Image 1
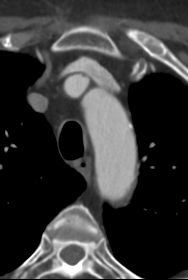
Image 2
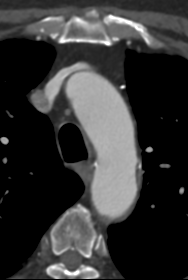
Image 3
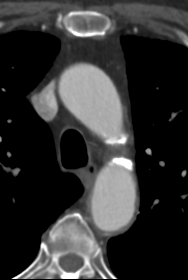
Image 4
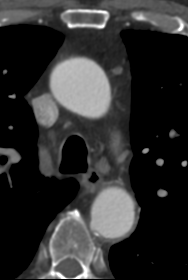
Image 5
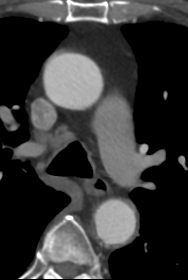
Axial CT angiogram series of the aorta from top to bottom.
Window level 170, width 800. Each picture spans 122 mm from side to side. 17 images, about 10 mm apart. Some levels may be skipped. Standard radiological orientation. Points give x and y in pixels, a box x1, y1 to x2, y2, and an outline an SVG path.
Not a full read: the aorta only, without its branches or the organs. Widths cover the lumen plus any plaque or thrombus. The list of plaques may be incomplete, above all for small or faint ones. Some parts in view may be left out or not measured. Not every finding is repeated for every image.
Image 5. Ascending aorta outline M62 53L83 55L92 61L99 70L102 80L101 90L97 99L83 108H71L57 104L51 100L46 93L44 83L46 65L55 55Z: borderline calibre; not dissected or narrowed, about 38 mm across. Descending thoracic aorta outline M110 200H117L126 204L134 212L135 225L132 233L123 242L104 245L95 237V231L97 229L96 213L104 203Z: single lumen, without aneurysm or stenosis, diameter about 28 mm.
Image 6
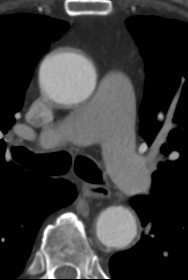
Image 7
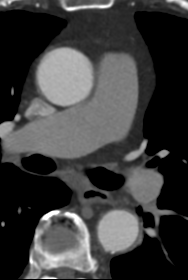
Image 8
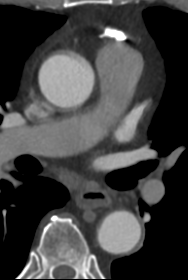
Image 8. Proximal ascending aorta outline M55 55H72L74 58H82L93 72L91 91L79 104L71 106L57 105L49 101L41 89L39 74L42 65Z: borderline calibre; not dissected or narrowed, diameter about 35 mm. Descending thoracic aorta outline M119 211L128 212L136 219L139 224L140 234L136 243L127 251L113 252L105 249L101 245L99 241V229L107 216Z: no aneurysm, dissection or stenosis, diameter about 27 mm.
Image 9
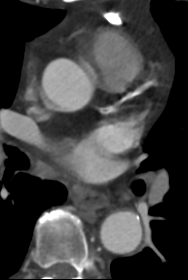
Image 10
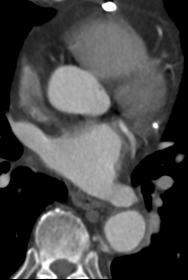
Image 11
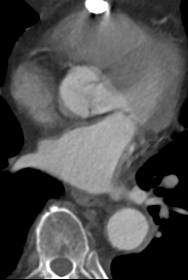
Image 11. Descending thoracic aorta outline M122 209H134L144 217L147 224V230L142 241L134 248H119L109 239V220L116 212Z: not aneurysmal, dissected or narrowed, diameter about 26 mm.
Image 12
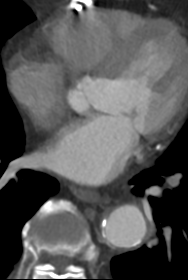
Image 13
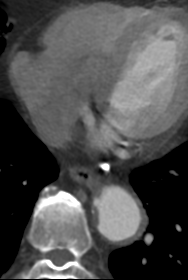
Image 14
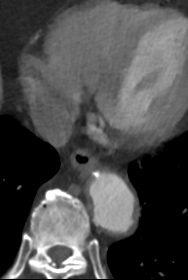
Image 13. Descending thoracic aorta outline M109 181H119L126 184L140 202L146 217L142 233L136 239L128 243L114 244L107 241L101 235L93 220L94 194L102 184Z: mildly dilated, short axis about 33 mm (oblique cut). Contrast-filled lumen: (x=119, y=215). Non-calcified wall material: (x=96, y=218), on the right side; (x=131, y=193), on the left anterior side.
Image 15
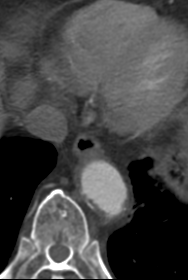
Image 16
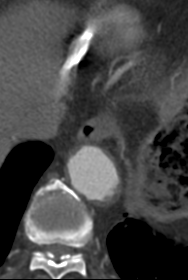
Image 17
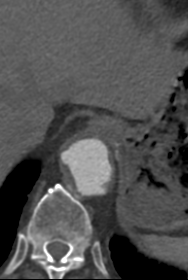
Image 16. Aorta outline M81 145L96 147L109 152L115 158L119 166V194L117 198L108 205L100 206L92 203L66 176V157L73 148Z: mildly dilated, about 32 mm wide, cut at a slant. Contrast-filled lumen: (x=92, y=173). Non-calcified wall material: (x=72, y=152), along the right anterior wall; (x=107, y=200), on the left posterior side.
Impression:
Dilatation of the aorta, seen on image 17. Mild dilatation of the descending thoracic aorta, seen from images 13 to 15. Borderline calibre of the ascending aorta, seen from images 5 to 8. No dissection or stenosis on these images. Calcified and non-calcified wall material.